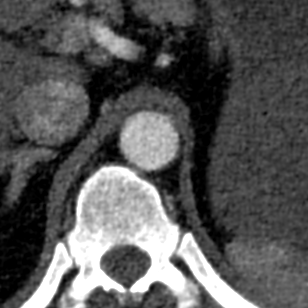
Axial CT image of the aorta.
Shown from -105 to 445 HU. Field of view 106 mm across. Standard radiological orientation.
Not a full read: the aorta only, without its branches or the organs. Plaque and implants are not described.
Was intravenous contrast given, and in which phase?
This is an arterial-phase CT angiogram. The aortic blood measures about 290 HU.
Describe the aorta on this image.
Normal aorta.